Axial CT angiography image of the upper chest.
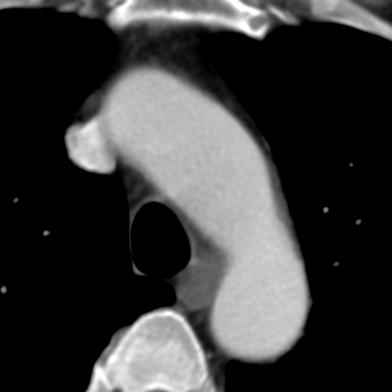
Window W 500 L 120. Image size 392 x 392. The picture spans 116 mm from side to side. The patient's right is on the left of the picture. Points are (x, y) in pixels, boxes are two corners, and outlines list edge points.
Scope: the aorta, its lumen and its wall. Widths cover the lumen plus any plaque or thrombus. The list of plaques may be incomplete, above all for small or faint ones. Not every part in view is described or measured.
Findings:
Aortic arch outline (135, 72) (161, 72) (191, 88) (220, 106) (257, 147) (264, 161) (275, 215) (300, 263) (304, 283) (302, 324) (295, 337) (277, 353) (241, 356) (220, 342) (213, 328) (213, 310) (229, 267) (229, 254) (136, 159) (111, 141) (107, 123) (109, 95): unremarkable, cut lengthwise, about 30 mm wide.
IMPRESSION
Normal aorta here.